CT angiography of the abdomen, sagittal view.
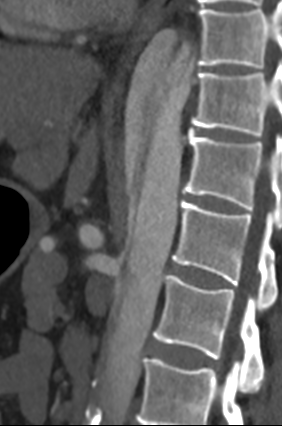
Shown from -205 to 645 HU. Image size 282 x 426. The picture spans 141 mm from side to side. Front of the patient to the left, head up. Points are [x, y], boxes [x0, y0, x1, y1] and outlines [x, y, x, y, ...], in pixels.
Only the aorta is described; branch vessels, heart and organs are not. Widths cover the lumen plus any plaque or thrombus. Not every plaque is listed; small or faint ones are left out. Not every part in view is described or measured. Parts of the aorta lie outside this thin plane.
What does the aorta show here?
Aorta from the descending thoracic part to the abdominal part: outline [163, 30, 178, 34, 188, 44, 194, 58, 188, 96, 181, 108, 178, 126, 184, 138, 176, 213, 150, 325, 119, 327, 113, 335, 106, 335, 104, 332, 112, 308, 122, 306, 122, 300, 115, 292, 115, 270, 128, 237, 130, 198, 124, 162, 128, 94, 140, 56]
- finding: dissection
- size: greatest width here about 28 mm
- true lumen: outline [117, 280, 125, 289, 150, 288, 157, 293, 149, 325, 119, 326, 117, 318, 120, 316, 124, 294, 115, 292]; outline [170, 65, 180, 66, 181, 71, 177, 75, 169, 76, 173, 80, 169, 82, 170, 86, 164, 89, 165, 96, 162, 101, 152, 102, 150, 98, 157, 84, 153, 80, 159, 75, 157, 67, 169, 67]
- false lumen: outline [138, 64, 151, 64, 154, 70, 150, 72, 156, 76, 150, 80, 141, 102, 144, 106, 139, 116, 143, 124, 135, 132, 145, 140, 138, 144, 143, 150, 138, 154, 129, 195, 124, 146, 126, 131, 130, 128, 126, 119, 132, 101, 130, 91]; outline [149, 48, 169, 48, 170, 51, 163, 61, 144, 61, 142, 56]; outline [191, 58, 178, 126, 183, 140, 177, 206, 160, 282, 126, 287, 127, 276, 135, 276, 128, 258, 132, 234, 138, 234, 139, 188, 151, 143, 146, 122, 152, 125, 163, 115, 157, 105, 170, 83, 183, 79]
- non-calcified plaque or thrombus: [111, 327], near 80 HU
Abdominal aorta: outline [142, 326, 150, 326, 143, 340, 141, 370, 127, 406, 125, 424, 81, 424, 92, 386, 99, 380, 95, 372, 102, 350, 102, 336, 113, 336, 119, 328]
- finding: no aneurysm, dissection or stenosis
- size: up to about 21 mm wide on this picture
- lumen: [126, 353]
- non-calcified plaque or thrombus: outline [105, 335, 114, 338, 109, 346, 108, 380, 113, 391, 113, 409, 121, 417, 119, 424, 115, 421, 103, 424, 106, 408, 99, 403, 96, 410, 90, 400, 92, 386, 100, 381, 96, 366, 102, 350, 101, 339]
- calcified plaque: [96, 420]